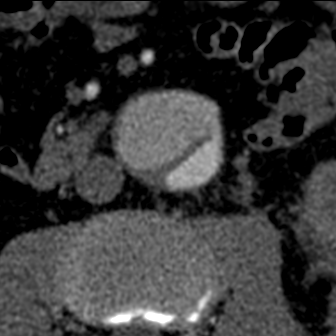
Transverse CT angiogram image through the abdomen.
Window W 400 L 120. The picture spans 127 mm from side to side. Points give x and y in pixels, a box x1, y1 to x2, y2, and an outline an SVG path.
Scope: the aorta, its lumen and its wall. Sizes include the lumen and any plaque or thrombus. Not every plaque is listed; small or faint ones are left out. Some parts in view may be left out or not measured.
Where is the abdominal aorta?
Outline M162 92H185L201 96L216 105L221 160L217 170L203 184L184 189L155 186L144 180L117 150L119 128L126 107L141 96Z.
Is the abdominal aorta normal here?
Dissected, with a true and a false lumen.
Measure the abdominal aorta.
Measuring 41 by 37 mm.
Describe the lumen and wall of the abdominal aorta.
True lumen: outline M217 139H221V160L217 170L203 184L169 189V181L179 164L198 147Z, on the left posterior side. False lumen: (x=158, y=129), on the right anterior side, about 110 HU. Non-calcified plaque or thrombus: outline M200 138L204 140L203 143L164 175V187L151 184L137 173L139 169L154 171L176 156H182L192 140Z, on the posterior side.